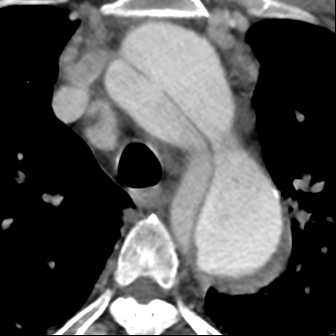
CT angiography of the upper chest, axial slice.
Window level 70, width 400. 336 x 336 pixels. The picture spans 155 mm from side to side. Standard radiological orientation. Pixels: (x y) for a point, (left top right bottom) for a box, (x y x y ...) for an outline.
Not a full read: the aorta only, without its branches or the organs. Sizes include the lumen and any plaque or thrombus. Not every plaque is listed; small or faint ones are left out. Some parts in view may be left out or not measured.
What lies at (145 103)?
True lumen of the aortic arch.
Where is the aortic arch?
Outline (149 19 168 21 204 37 219 59 234 103 231 134 277 191 281 217 289 229 280 261 264 277 216 283 204 278 174 244 172 200 190 155 152 136 105 86 108 65 119 55 127 33).
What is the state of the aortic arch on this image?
Aneurysm with dissection.
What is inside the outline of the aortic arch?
True lumen: (145 103), about 160 HU. False lumen: (239 226), near 180 HU. Non-calcified plaque or thrombus: (192 248); (223 280); (271 264). Wall calcification: (275 193).
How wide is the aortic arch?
Cut lengthwise, about 50 mm wide.